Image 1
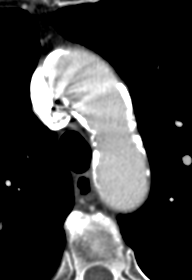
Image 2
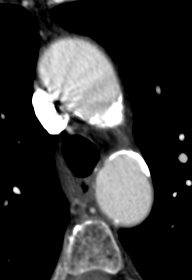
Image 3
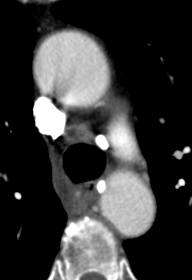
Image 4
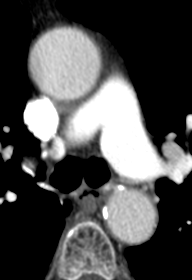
Axial CT angiogram series of the aorta from top to bottom.
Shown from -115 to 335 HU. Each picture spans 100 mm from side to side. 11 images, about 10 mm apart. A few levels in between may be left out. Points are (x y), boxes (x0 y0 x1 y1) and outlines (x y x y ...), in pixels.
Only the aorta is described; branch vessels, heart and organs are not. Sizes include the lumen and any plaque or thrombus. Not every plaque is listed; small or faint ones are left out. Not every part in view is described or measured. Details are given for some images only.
Image 1. Aortic arch outline (59 47 71 47 95 55 128 90 136 122 135 131 144 147 144 163 149 168 145 193 135 207 119 210 108 205 101 198 100 190 93 185 93 144 89 133 62 104 62 100 53 95 43 69 43 61): single lumen, without aneurysm or stenosis, cut lengthwise, about 30 mm wide. Contrast-filled lumen: (86 68); (123 176). Calcified plaque: (95 159); (125 95); (147 172).
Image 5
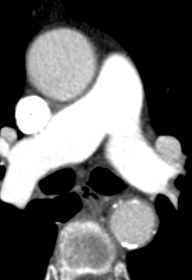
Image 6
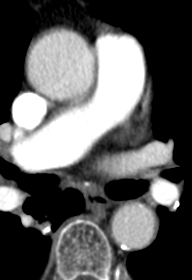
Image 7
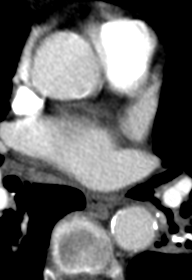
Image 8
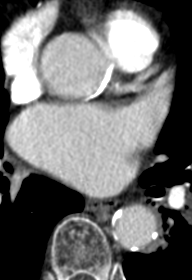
Image 8. Proximal ascending aorta (41 33 118 98): borderline in width, below aneurysm size; no dissection or stenosis, diameter about 37 mm. Calcified plaque: (104 83), along the left posterior wall. Descending aorta (111 206 159 250): single lumen, without aneurysm or stenosis, measuring 27 by 24 mm. Contrast-filled lumen: (134 225). Non-calcified wall material: (147 247), on the left posterior side. Calcified plaque: (118 213), along the right anterior wall; (134 248), on the posterior side; (154 235), along the left wall.
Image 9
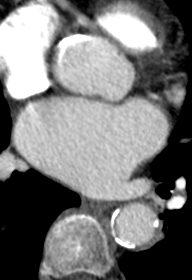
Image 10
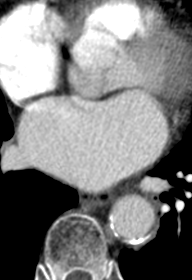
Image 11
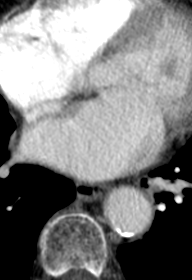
Image 9. Proximal ascending aorta (53 35 133 99): single lumen, without dissection or stenosis; this cut does not show the true width, short axis about 31 mm (oblique cut). Descending aorta (107 204 160 250): no aneurysm, dissection or stenosis, 28 x 24 mm. Contrast-filled lumen: (136 222). Non-calcified wall material: (156 236), on the left posterior side. Calcified plaque: (120 242), along the right posterior wall; (156 223), along the left wall.
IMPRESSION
Borderline calibre of the ascending aorta, seen from images 3 to 8. No dissection or stenosis on these images. Atherosclerosis, with calcified and non-calcified wall material.